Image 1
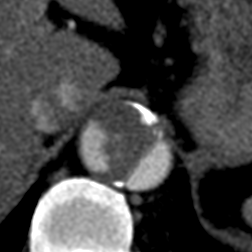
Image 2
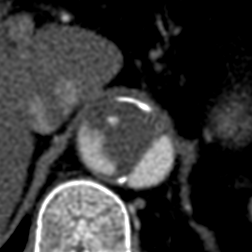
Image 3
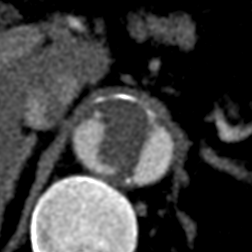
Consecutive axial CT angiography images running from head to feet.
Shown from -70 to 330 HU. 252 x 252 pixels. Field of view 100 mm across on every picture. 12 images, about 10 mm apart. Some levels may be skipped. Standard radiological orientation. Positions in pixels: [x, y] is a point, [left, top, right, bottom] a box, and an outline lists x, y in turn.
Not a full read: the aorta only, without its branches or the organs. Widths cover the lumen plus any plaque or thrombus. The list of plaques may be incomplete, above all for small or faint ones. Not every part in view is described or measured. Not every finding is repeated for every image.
Image 3. Aorta outline [111, 91, 136, 93, 146, 98, 160, 112, 171, 142, 170, 159, 160, 176, 147, 182, 124, 182, 98, 173, 78, 154, 76, 131, 83, 115, 93, 98]: aneurysm with dissection, about 37 mm across. True lumen: [155, 157], on the left posterior side. False lumen: [91, 137], along the right wall, near 190 HU. Non-calcified wall material: [125, 132].
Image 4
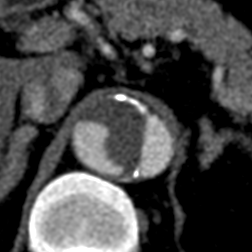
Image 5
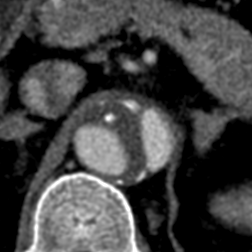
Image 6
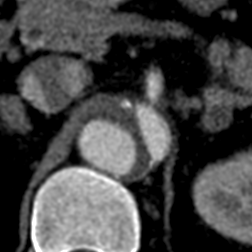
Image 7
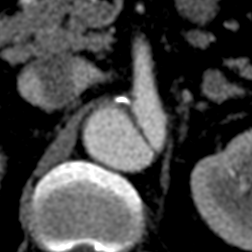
Image 5. Aorta outline [119, 98, 131, 98, 140, 108, 153, 110, 158, 115, 170, 137, 170, 152, 160, 166, 137, 180, 109, 182, 86, 168, 78, 153, 76, 137, 81, 124, 93, 110]: dissected and aneurysmal, 37 x 32 mm. True lumen: [156, 140], along the left wall. False lumen: [99, 149], on the right side, near 190 HU. Non-calcified wall material: [127, 128].
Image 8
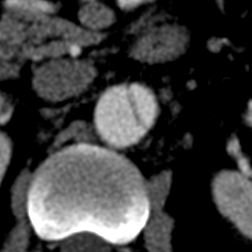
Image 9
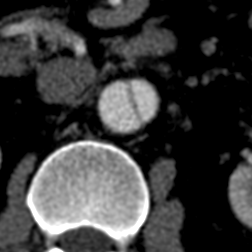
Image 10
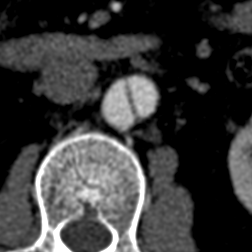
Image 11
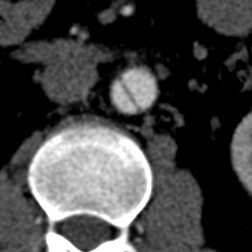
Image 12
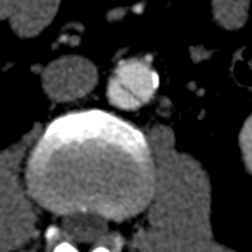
Image 10. Abdominal aorta outline [129, 78, 144, 78, 153, 85, 155, 105, 146, 116, 136, 117, 127, 126, 119, 126, 105, 116, 103, 100, 115, 83]: dissection, with two lumens, 23 x 17 mm. True lumen: [144, 95], along the left anterior wall. False lumen: [116, 107], along the right wall, about 210 HU.
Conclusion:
Aneurysm of the aorta, seen from images 1 to 7, widest on image 4 (short axis about 36 mm). Dissection of the aorta, seen from images 1 to 12, widest on image 4 (short axis about 36 mm). Calcified plaque.